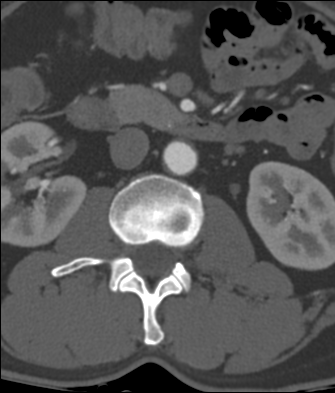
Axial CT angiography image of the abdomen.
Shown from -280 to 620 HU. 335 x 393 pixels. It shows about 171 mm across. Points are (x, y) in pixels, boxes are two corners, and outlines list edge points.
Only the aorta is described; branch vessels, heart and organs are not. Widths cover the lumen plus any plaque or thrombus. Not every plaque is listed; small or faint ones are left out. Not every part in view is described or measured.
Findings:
Abdominal aorta (162, 138)-(197, 176): single lumen, without aneurysm or stenosis, 21 x 18 mm. Contrast-filled lumen: outline (175, 141) (186, 144) (195, 153) (194, 167) (185, 173) (173, 172) (164, 159) (165, 149). Non-calcified wall material: (188, 142), on the left anterior side.
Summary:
No aneurysm, dissection or stenosis here. Atherosclerosis, with non-calcified plaque or thrombus.